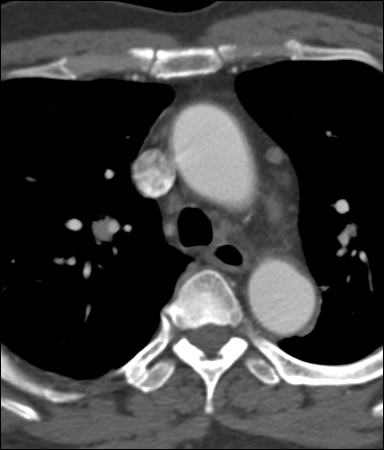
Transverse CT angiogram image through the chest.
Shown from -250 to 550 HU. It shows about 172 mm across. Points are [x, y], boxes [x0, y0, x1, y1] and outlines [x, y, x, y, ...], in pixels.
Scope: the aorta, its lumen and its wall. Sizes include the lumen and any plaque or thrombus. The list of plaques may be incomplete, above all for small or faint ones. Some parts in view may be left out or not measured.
FINDINGS
Ascending aorta outline [198, 105, 209, 105, 221, 111, 237, 129, 248, 159, 249, 191, 245, 200, 225, 201, 211, 198, 194, 188, 176, 163, 174, 132, 177, 120, 189, 108]: no aneurysm, dissection or stenosis, short axis about 31 mm (oblique cut). Contrast-filled lumen: near 320 HU.
Descending thoracic aorta outline [267, 261, 288, 264, 309, 283, 312, 291, 312, 310, 308, 318, 296, 329, 287, 332, 270, 329, 258, 317, 251, 304, 252, 276]: not aneurysmal, dissected or narrowed, about 27 mm wide, cut at a slant.
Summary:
No aneurysm, dissection or stenosis here.